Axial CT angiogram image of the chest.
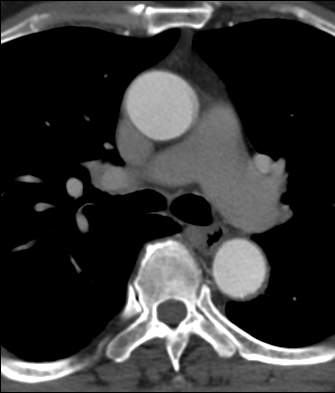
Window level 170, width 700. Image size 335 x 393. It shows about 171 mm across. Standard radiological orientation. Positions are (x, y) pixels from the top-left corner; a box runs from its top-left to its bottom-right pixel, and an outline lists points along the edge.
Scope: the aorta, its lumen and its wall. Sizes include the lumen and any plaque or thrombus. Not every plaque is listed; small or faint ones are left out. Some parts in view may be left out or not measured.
FINDINGS
Ascending aorta outline (151, 71) (173, 73) (192, 88) (197, 98) (197, 115) (194, 122) (183, 133) (173, 138) (153, 139) (143, 134) (130, 120) (124, 106) (130, 85) (143, 73): borderline in width, below aneurysm size; no dissection or stenosis, measuring 38 by 35 mm.
Descending aorta outline (234, 238) (245, 238) (260, 251) (265, 261) (265, 278) (261, 286) (253, 294) (242, 298) (230, 296) (221, 291) (212, 275) (217, 249) (225, 241): no aneurysm, dissection or stenosis, diameter about 29 mm. Lumen: about 340 HU.
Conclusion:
Borderline calibre of the ascending aorta.